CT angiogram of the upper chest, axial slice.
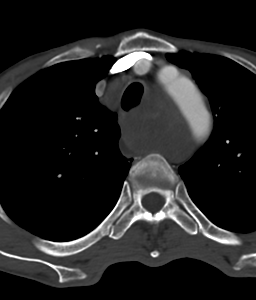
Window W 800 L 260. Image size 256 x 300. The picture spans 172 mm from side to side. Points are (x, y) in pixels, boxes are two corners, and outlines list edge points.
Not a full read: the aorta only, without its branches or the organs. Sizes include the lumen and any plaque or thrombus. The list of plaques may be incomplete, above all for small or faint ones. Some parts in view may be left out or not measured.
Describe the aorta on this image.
Aortic arch: outline (167, 67) (174, 67) (181, 75) (186, 77) (201, 96) (203, 104) (209, 114) (208, 131) (202, 138) (197, 138) (194, 135) (180, 108) (158, 78) (159, 71)
- finding: no aneurysm, dissection or stenosis
- size: cut lengthwise, about 16 mm wide